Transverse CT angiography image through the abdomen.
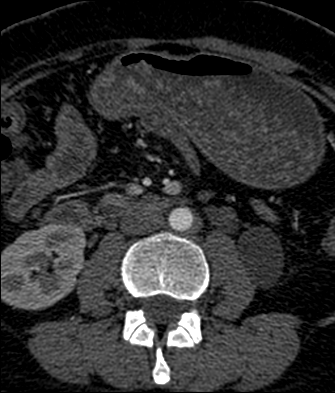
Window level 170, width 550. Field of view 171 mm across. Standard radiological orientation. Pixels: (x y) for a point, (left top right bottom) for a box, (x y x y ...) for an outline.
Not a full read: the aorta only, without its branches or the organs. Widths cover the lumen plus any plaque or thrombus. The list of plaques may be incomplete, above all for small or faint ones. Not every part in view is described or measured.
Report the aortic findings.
Abdominal aorta outline (176 208 186 208 193 216 192 225 186 230 176 230 169 224 169 215): not aneurysmal, dissected or narrowed, about 12 mm across.